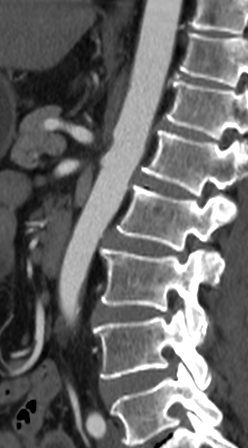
Sagittal CT angiogram reformat of the abdominal aorta.
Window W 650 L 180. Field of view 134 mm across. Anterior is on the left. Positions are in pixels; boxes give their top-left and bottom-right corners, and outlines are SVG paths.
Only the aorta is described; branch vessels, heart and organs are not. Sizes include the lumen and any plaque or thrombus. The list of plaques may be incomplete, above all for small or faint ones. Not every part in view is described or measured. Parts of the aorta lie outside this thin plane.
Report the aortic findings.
Aorta from the descending thoracic part to the abdominal part outline M148 0H180L166 71L142 153L126 182L125 192L91 252L76 294L75 303L79 308L74 314H66L61 297L65 256L104 168L103 158L114 144V132L132 85Z: not aneurysmal, dissected or narrowed, greatest width here about 17 mm.